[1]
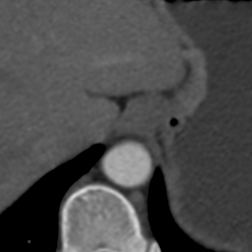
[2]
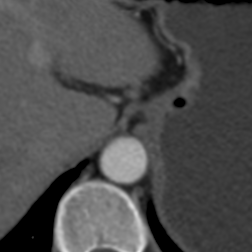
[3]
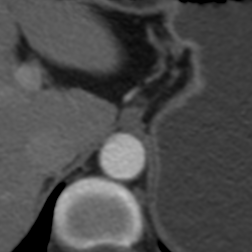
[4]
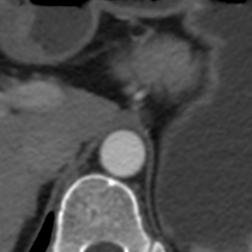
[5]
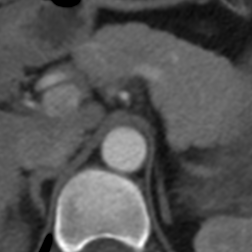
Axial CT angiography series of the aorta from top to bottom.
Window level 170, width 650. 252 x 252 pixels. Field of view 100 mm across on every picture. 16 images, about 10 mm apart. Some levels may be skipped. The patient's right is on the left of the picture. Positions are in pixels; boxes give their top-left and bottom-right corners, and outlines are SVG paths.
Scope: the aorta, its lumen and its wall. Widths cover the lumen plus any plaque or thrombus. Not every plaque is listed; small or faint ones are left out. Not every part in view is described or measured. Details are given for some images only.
Image 3. Aorta x1=102 y1=134 x2=143 y2=178: unremarkable, diameter about 17 mm.
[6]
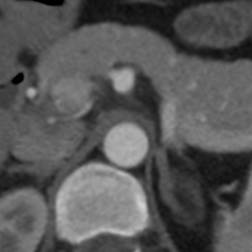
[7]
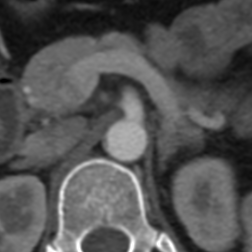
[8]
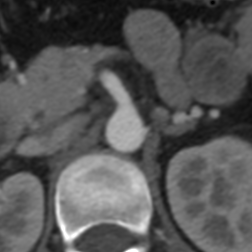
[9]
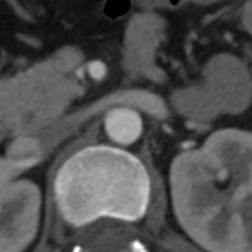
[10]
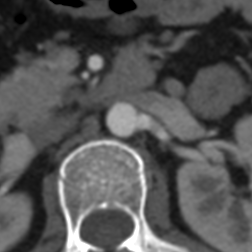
Image 9. Abdominal aorta x1=107 y1=108 x2=139 y2=143: normal, about 14 mm across.
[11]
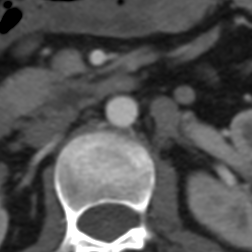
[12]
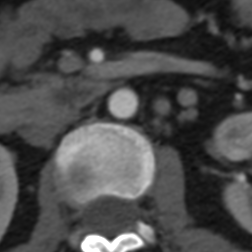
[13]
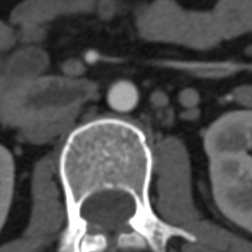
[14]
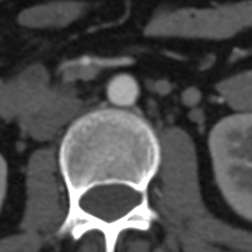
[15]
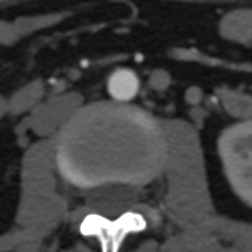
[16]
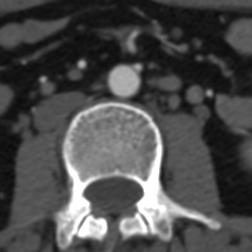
Image 11. Abdominal aorta x1=108 y1=98 x2=136 y2=126: unremarkable, measuring 12 by 12 mm.
Conclusion:
Normal aorta on these images.